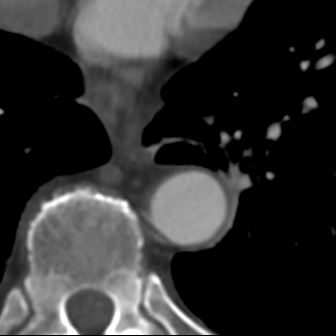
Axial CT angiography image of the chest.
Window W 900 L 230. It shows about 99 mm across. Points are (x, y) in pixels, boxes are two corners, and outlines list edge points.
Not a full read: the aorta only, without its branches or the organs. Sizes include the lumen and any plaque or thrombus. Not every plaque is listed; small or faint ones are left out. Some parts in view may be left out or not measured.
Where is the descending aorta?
(152, 174)-(224, 244).
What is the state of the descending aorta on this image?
Normal.
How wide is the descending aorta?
22 x 21 mm.
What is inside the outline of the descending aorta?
Lumen: about 340 HU.